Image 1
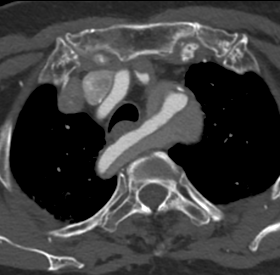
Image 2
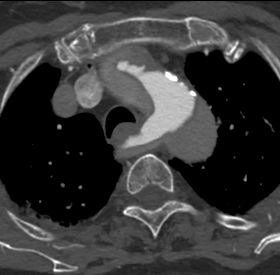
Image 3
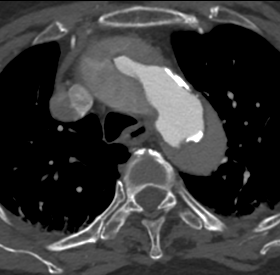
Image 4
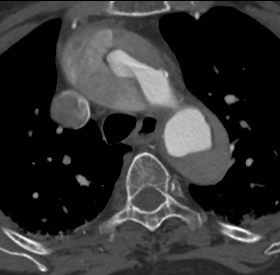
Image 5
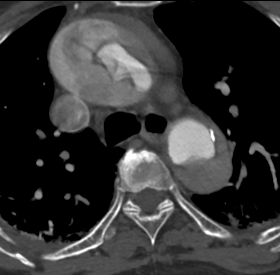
Axial CT angiogram series of the aorta from top to bottom.
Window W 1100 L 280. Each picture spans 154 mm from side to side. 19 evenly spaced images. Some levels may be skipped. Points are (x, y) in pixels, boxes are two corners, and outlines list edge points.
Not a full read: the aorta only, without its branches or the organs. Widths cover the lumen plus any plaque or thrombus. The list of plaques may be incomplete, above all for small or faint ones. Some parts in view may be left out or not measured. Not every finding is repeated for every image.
Image 5. Ascending aorta (50, 19)-(152, 105): dissected, with a true and a false lumen, about 45 mm wide, cut at a slant. True lumen: (117, 60), on the left side. False lumen: (75, 74), around most of the circumference, near 280 HU. Descending aorta (167, 118)-(229, 191): dissection, with two lumens, about 30 mm wide, cut at a slant. True lumen: (191, 141), along the right anterior wall. False lumen: (205, 177), on the left posterior side, about 140 HU. Wall calcification: (212, 136), on the left anterior side.
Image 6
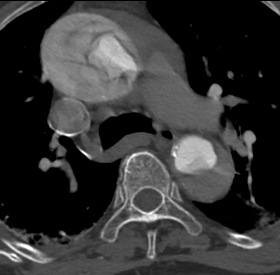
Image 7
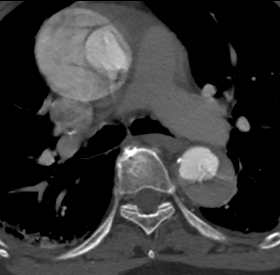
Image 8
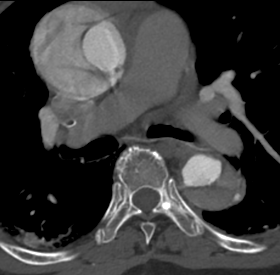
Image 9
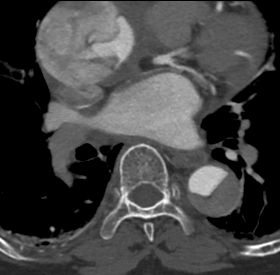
Image 7. Ascending aorta (35, 9)-(130, 102): dissected, with a true and a false lumen, diameter about 51 mm. True lumen: (105, 49), along the left wall. False lumen: (60, 47), on the right side, about 310 HU. Descending aorta (178, 146)-(235, 207): dissected, with a true and a false lumen, measuring 37 by 28 mm. True lumen: (191, 160), along the right anterior wall. False lumen: (210, 194), on the left posterior side, about 140 HU. Wall calcification: (179, 160), on the right anterior side.
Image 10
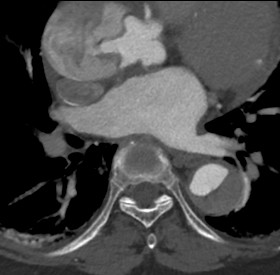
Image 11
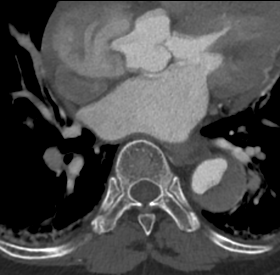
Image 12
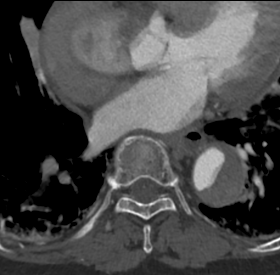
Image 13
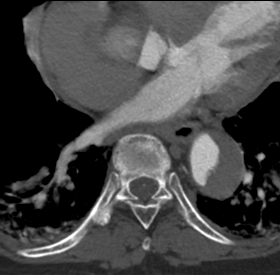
Image 13. Descending aorta (186, 130)-(240, 196): dissection, with two lumens, about 29 mm wide, cut at a slant. True lumen: (204, 151), on the right anterior side. False lumen: (229, 172), along the left wall, near 100 HU.
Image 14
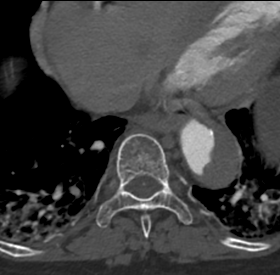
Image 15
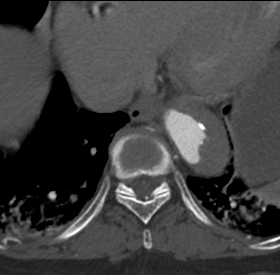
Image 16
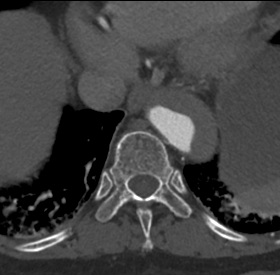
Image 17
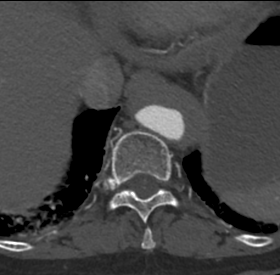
Image 17. Aorta (127, 74)-(203, 144): dissection, with two lumens, seen along its length, about 27 mm in width. True lumen: (169, 122). False lumen: (145, 90), about 80 HU.
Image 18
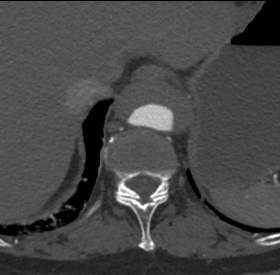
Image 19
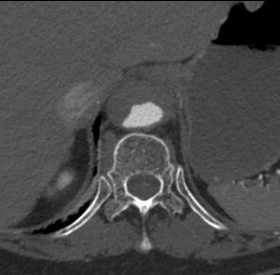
Image 19. Aorta (107, 81)-(172, 127): dissection, with two lumens, measuring 36 by 25 mm. True lumen: (148, 115), on the posterior side. False lumen: (134, 93), along the anterior wall, near 80 HU.
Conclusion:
Dissection of the ascending aorta, aortic arch and descending aorta, seen from images 1 to 19, widest on image 8 (short axis about 50 mm). Stanford type A dissection, since it involves the ascending aorta. Aortic wall calcification.